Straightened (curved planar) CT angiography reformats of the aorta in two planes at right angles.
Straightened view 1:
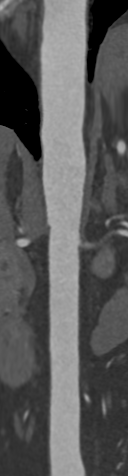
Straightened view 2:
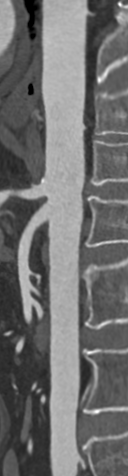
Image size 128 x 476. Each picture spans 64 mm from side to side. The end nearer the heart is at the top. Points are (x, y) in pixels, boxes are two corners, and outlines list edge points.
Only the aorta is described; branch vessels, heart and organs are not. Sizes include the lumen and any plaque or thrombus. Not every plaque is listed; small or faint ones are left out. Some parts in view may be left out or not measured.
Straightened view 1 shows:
Aorta from the descending thoracic part to the abdominal part: (41, 0)-(85, 475)
- finding: no aneurysm, dissection or stenosis
- size: greatest width here about 21 mm
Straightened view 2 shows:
Aorta from the descending thoracic part to the abdominal part: (41, 0)-(87, 475)
- finding: not aneurysmal, dissected or narrowed
- size: greatest width here about 20 mm
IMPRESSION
No aneurysm, dissection or stenosis here.